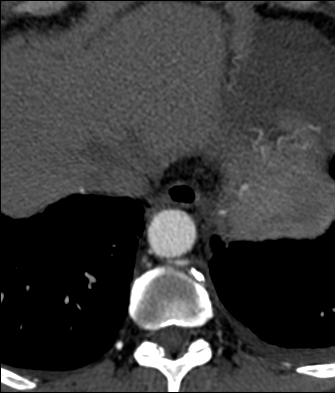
Axial CT angiography image of the aorta.
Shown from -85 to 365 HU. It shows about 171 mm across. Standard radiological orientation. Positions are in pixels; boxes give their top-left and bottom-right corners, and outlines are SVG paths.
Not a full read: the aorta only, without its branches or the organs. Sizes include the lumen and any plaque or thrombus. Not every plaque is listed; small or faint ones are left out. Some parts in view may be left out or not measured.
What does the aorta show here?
[{"segment": "aorta", "location": "x1=148 y1=210 x2=194 y2=256", "finding": "single lumen, without aneurysm or stenosis", "size": "measuring 25 by 24 mm"}]